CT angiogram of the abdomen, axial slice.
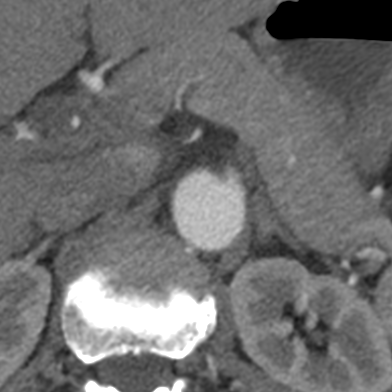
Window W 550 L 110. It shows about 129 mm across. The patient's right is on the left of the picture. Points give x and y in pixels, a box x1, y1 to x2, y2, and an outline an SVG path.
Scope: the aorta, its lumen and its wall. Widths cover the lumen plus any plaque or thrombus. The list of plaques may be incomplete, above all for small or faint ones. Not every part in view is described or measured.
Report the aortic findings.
Abdominal aorta x1=174 y1=174 x2=242 y2=248: no aneurysm, dissection or stenosis, diameter about 24 mm.